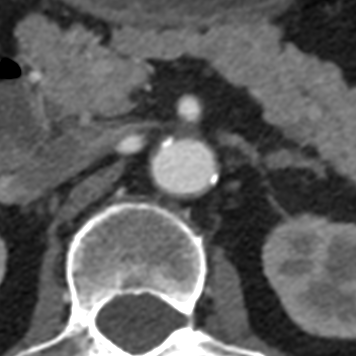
Transverse CT angiogram image through the abdomen.
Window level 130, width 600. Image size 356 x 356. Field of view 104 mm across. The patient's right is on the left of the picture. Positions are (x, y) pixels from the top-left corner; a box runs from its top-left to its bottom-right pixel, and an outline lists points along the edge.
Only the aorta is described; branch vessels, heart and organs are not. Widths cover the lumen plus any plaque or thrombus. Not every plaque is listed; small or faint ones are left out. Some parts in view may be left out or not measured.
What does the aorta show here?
[{"segment": "abdominal aorta", "location": "(149, 133)-(215, 194)", "finding": "no aneurysm, dissection or stenosis", "size": "20 x 18 mm", "contrast-filled lumen": "outline (179, 140) (200, 142) (212, 154) (215, 174) (210, 175) (210, 183) (196, 192) (170, 192) (154, 176) (154, 159) (161, 147)", "wall calcification": "(167, 143), along the right anterior wall; (214, 178), on the left posterior side"}]